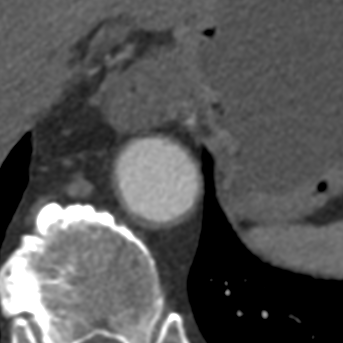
Axial CT angiography image of the aorta.
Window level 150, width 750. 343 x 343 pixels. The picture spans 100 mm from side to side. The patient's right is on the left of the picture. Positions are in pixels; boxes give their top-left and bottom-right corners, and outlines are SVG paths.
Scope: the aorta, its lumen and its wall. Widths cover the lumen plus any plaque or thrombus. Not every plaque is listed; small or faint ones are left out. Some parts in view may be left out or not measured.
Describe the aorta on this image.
Aorta x1=116 y1=141 x2=194 y2=223: not aneurysmal, dissected or narrowed, about 24 mm across. Lumen: about 270 HU. Non-calcified wall material: (x=131, y=214), on the right posterior side; (x=186, y=214), on the left posterior side.